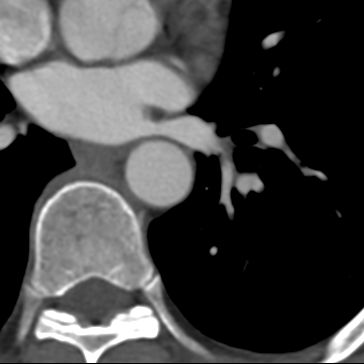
Transverse CT angiogram image through the chest.
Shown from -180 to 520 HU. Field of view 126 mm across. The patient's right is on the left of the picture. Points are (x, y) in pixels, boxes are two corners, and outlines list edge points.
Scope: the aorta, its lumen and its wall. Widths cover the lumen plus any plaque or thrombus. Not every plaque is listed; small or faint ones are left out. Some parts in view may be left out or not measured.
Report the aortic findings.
[{"segment": "descending aorta", "location": "(126, 141)-(191, 204)", "finding": "unremarkable", "size": "24 x 22 mm"}]